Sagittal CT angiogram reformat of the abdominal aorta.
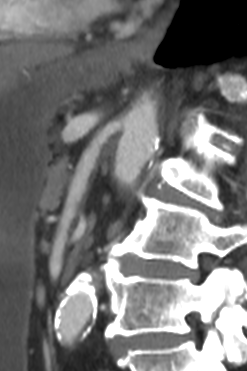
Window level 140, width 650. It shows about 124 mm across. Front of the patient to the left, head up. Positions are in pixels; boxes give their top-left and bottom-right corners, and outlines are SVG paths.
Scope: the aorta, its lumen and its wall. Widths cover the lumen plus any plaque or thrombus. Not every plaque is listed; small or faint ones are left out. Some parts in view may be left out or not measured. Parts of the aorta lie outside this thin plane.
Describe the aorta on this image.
Abdominal aorta: x1=108 y1=102 x2=159 y2=181
- finding: not aneurysmal, dissected or narrowed
- size: up to about 19 mm wide on this picture
- patent lumen: (x=143, y=130)
- non-calcified plaque or thrombus: outline M114 151L118 154L115 172L120 177L119 180H113L108 173L112 170L109 167V159Z; outline M147 159L149 160L147 164L149 171L143 180H137L140 167Z
- wall calcification: (x=156, y=146)
Abdominal aorta: x1=54 y1=272 x2=97 y2=338
- finding: single lumen, without aneurysm or stenosis
- size: cut off-center by this plane
- patent lumen: outline M80 290L87 292L90 297L93 307L91 313L75 335H63L60 329L61 308L65 305L69 295Z, near 270 HU
- non-calcified plaque or thrombus: outline M89 315L92 316L91 322L76 338V334Z, about 110 HU
- wall calcification: (x=57, y=322); (x=72, y=288); (x=88, y=329)